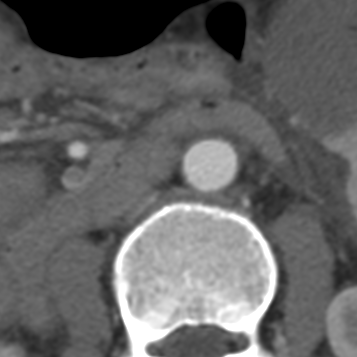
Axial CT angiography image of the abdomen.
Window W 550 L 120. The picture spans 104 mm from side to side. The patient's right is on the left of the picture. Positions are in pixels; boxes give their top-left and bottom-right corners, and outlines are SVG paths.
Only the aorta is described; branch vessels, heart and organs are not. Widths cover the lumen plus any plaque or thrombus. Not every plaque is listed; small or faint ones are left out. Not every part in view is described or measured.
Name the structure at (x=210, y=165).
Contrast-filled lumen of the abdominal aorta.
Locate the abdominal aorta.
x1=184 y1=139 x2=236 y2=189.
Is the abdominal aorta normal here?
Single lumen, without aneurysm or stenosis.
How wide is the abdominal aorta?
Measuring 16 by 15 mm.
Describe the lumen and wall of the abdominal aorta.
Contrast-filled lumen: near 240 HU.